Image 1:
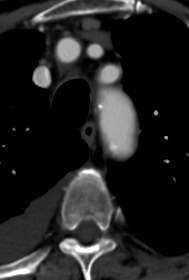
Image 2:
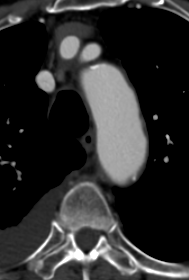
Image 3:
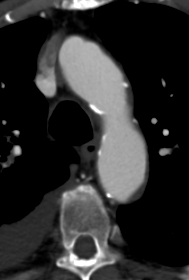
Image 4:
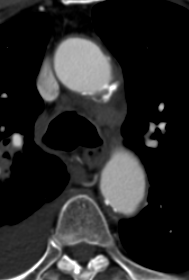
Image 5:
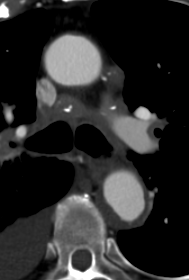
Axial CT angiogram series of the aorta from top to bottom.
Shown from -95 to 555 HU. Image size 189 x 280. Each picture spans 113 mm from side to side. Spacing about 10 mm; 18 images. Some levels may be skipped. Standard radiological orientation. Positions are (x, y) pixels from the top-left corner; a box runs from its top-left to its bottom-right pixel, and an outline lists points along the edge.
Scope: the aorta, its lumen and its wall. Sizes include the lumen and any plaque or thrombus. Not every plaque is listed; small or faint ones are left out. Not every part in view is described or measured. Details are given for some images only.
Image 1. Aortic arch (96, 75)-(137, 159): single lumen, without aneurysm or stenosis, seen along its length, about 23 mm in width. Patent lumen: (117, 118). Non-calcified wall material: (106, 145); (135, 143).
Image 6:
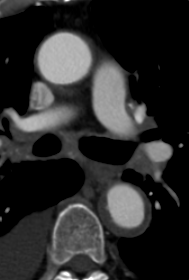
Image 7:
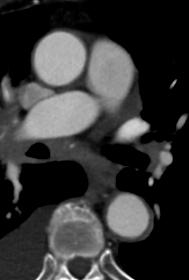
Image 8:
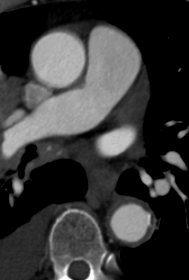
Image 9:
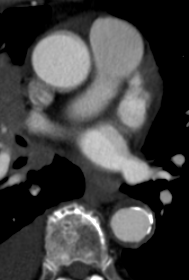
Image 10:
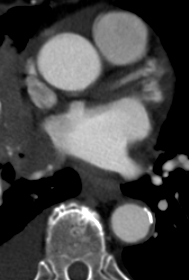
Image 7. Ascending aorta (35, 33)-(84, 84): single lumen, without aneurysm or stenosis, diameter about 31 mm. Descending thoracic aorta (102, 192)-(151, 241): single lumen, without aneurysm or stenosis, short axis about 26 mm (oblique cut). Patent lumen: (127, 216). Non-calcified wall material: (109, 201), on the right anterior side; (139, 237), along the left posterior wall.
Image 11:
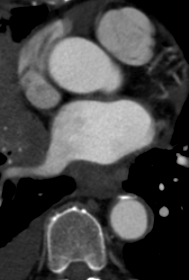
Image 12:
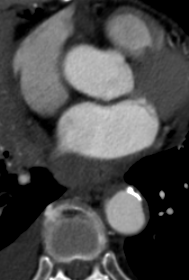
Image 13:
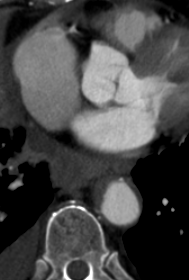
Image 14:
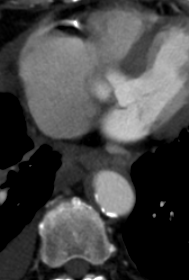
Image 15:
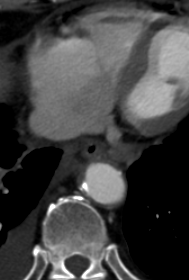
Image 13. Descending thoracic aorta (92, 174)-(143, 225): not aneurysmal, dissected or narrowed, about 28 mm wide, cut at a slant. Patent lumen: (120, 205). Non-calcified wall material: (99, 194), along the right anterior wall; (137, 193), along the left wall.
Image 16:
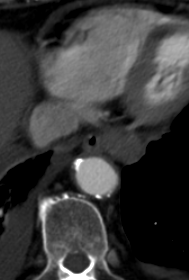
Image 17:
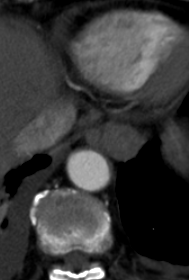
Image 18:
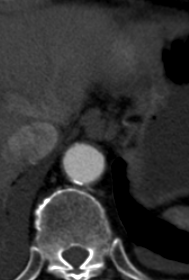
Image 17. Aorta (66, 147)-(110, 189): single lumen, without aneurysm or stenosis, diameter about 26 mm.
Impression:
Mild dilatation of the descending thoracic aorta, seen from images 5 to 6. No dissection or stenosis on these images. Atherosclerosis, with calcified and non-calcified wall material.